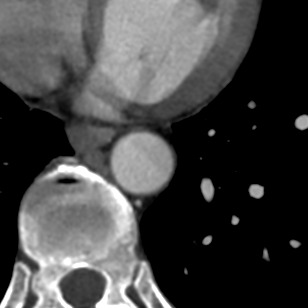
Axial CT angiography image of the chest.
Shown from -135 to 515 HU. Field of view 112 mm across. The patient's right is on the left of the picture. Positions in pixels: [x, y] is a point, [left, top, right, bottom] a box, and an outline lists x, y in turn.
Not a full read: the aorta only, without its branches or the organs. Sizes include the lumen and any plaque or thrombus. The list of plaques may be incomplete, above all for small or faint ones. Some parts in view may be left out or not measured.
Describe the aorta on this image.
[{"segment": "descending thoracic aorta", "location": "outline [130, 133, 150, 133, 158, 137, 171, 154, 171, 171, 152, 191, 135, 193, 124, 189, 111, 169, 111, 156, 117, 142]", "finding": "unremarkable", "size": "22 x 22 mm"}]